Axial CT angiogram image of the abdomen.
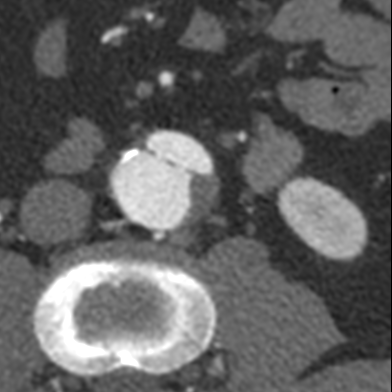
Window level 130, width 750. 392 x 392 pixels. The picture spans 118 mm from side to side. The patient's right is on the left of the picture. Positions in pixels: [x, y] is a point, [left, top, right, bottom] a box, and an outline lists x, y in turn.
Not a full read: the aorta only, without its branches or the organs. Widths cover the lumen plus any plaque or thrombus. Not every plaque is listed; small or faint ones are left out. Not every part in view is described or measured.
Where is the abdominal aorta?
[109, 130, 222, 232].
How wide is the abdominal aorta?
About 32 mm across.
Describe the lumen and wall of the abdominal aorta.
True lumen: outline [155, 130, 174, 130, 192, 137, 209, 154, 213, 173, 209, 177, 194, 174, 188, 181, 179, 169, 157, 165, 145, 149, 147, 136], along the left anterior wall. False lumen: outline [143, 149, 157, 166, 179, 170, 189, 185, 186, 204, 190, 214, 172, 232, 155, 232, 128, 221, 112, 196, 109, 186, 112, 169, 120, 160, 125, 162], along the right posterior wall, about 380 HU. Non-calcified wall material: outline [200, 178, 208, 182, 215, 178, 222, 200, 208, 216, 197, 218, 192, 213, 196, 207, 193, 194], on the left side.
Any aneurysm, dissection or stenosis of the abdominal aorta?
Dissected, with a true and a false lumen.